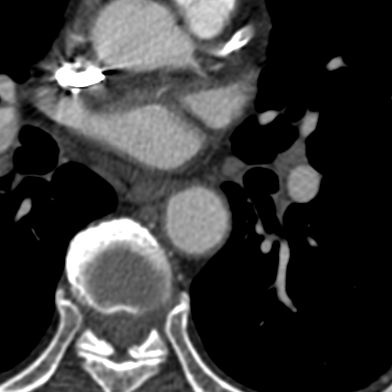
Transverse CT angiogram image through the chest.
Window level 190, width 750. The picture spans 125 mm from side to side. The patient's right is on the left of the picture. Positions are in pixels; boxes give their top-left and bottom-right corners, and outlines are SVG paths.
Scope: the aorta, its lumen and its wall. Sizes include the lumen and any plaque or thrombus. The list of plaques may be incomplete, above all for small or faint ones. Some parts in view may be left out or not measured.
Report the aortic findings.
Descending thoracic aorta: x1=167 y1=187 x2=227 y2=253
- finding: not aneurysmal, dissected or narrowed
- size: about 20 mm across